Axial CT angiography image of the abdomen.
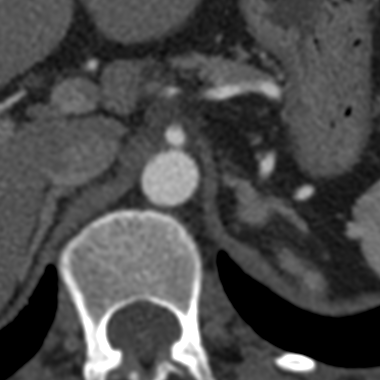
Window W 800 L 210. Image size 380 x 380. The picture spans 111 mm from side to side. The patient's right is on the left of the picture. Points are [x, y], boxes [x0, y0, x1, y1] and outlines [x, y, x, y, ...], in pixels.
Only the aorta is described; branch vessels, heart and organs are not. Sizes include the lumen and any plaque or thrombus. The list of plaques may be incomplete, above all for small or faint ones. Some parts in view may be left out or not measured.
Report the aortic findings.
Abdominal aorta [145, 154, 194, 201]: unremarkable, about 15 mm across.